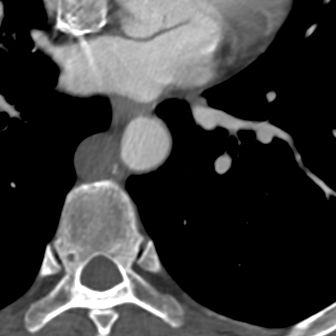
Transverse CT angiography image through the chest.
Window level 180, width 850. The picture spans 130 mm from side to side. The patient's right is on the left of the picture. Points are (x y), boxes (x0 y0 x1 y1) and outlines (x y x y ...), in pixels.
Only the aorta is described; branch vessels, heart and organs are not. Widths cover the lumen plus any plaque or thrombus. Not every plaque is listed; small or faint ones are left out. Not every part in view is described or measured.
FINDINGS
Descending thoracic aorta (122 119 166 168): normal, measuring 20 by 18 mm. Lumen: near 340 HU.
Impression:
Normal aorta here.